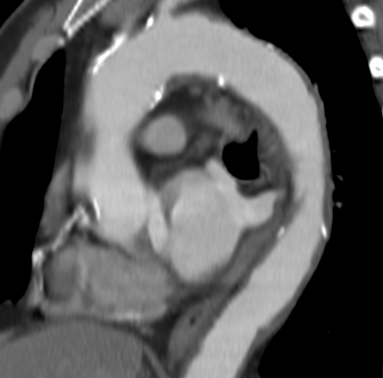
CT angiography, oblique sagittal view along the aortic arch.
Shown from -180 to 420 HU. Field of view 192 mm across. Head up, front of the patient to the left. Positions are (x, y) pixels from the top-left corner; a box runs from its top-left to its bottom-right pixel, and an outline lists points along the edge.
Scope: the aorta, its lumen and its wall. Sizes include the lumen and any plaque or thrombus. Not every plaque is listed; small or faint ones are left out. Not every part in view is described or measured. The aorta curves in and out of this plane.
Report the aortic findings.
Aorta from the ascending part to the descending thoracic part (83, 2)-(332, 377): borderline in width in the ascending part, below aneurysm size; no dissection or stenosis, up to about 35 mm wide on this picture. Non-calcified plaque or thrombus: outline (289, 300) (291, 303) (282, 312) (283, 318) (279, 323) (272, 327) (272, 331) (267, 336) (257, 338) (256, 342) (251, 345) (258, 327) (268, 323); outline (277, 129) (282, 134) (290, 155) (295, 160) (295, 195) (297, 199) (302, 198) (299, 211) (292, 222) (289, 221) (291, 167) (286, 163) (285, 150) (275, 132); outline (324, 153) (327, 154) (325, 165) (327, 180) (330, 182) (328, 211) (331, 214) (327, 230) (322, 220). Wall calcification: (100, 59); (115, 46); (158, 95); (323, 230).